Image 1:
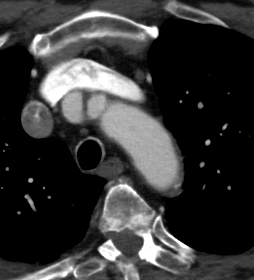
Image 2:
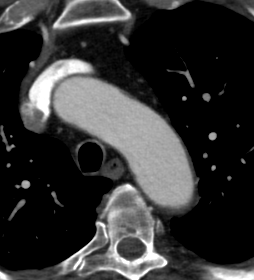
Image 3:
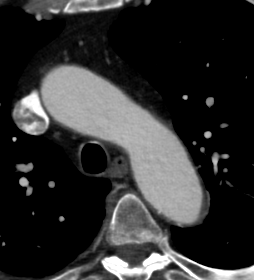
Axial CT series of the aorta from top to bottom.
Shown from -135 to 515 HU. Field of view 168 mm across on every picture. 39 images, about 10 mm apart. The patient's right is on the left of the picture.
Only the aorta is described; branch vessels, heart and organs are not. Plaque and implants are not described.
Images 1 to 3: aortic arch.
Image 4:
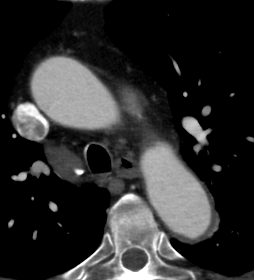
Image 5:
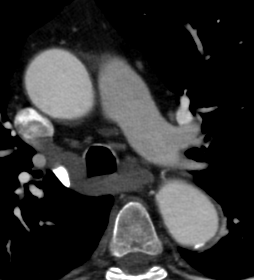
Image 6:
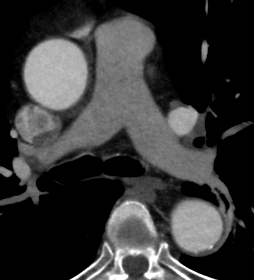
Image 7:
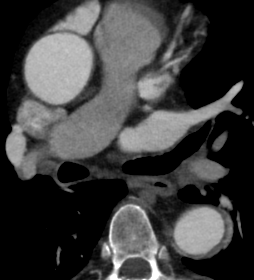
Images 4 to 7: ascending aorta and descending thoracic aorta.
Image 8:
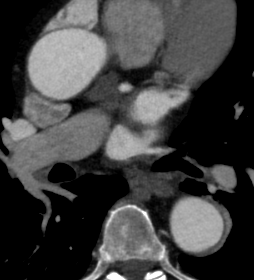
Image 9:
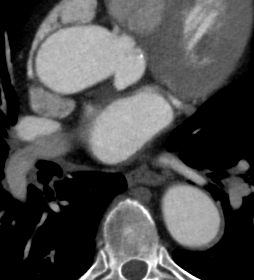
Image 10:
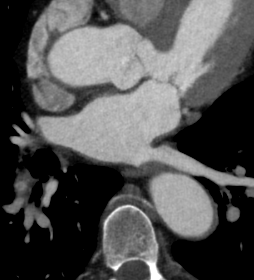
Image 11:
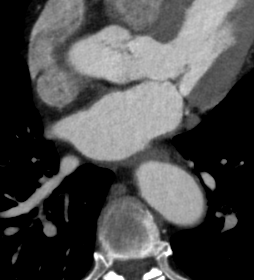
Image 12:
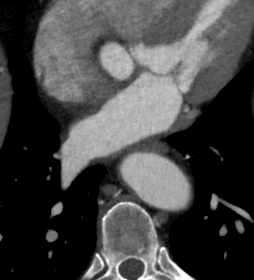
Images 8 to 12: ascending aorta and descending thoracic aorta.
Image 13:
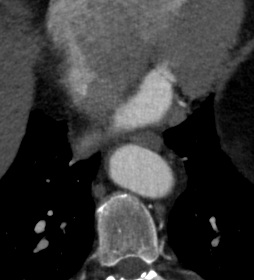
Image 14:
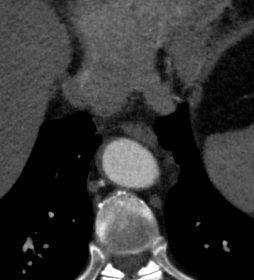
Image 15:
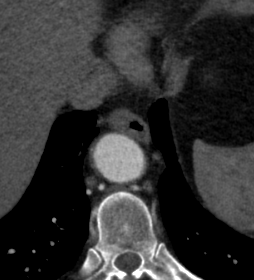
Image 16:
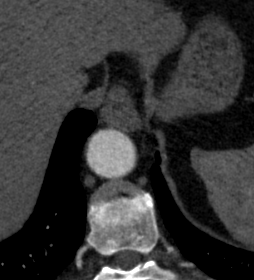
Images 13 to 16: descending thoracic aorta.
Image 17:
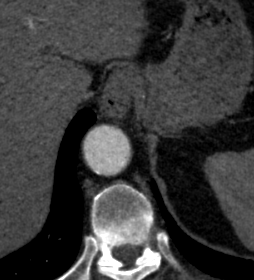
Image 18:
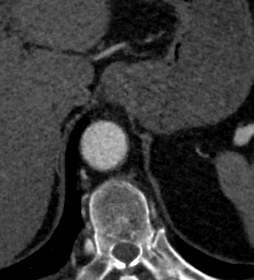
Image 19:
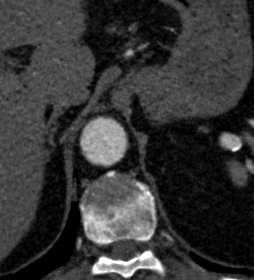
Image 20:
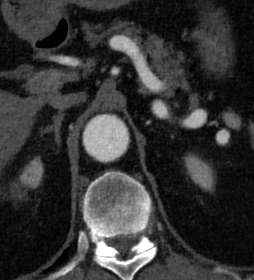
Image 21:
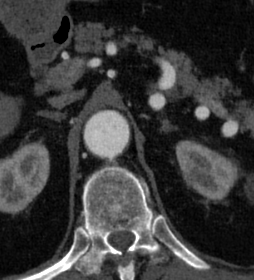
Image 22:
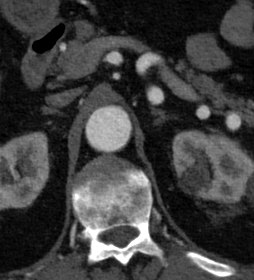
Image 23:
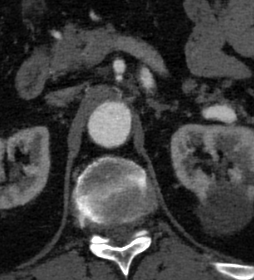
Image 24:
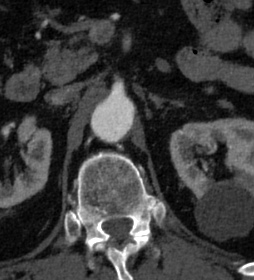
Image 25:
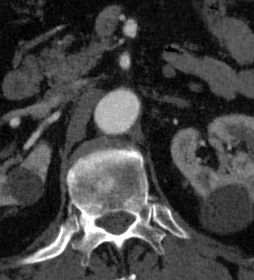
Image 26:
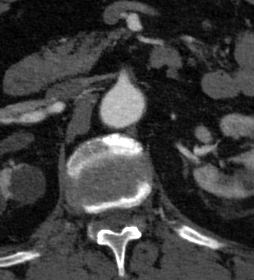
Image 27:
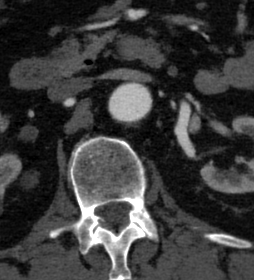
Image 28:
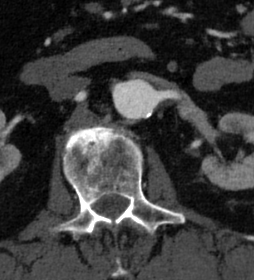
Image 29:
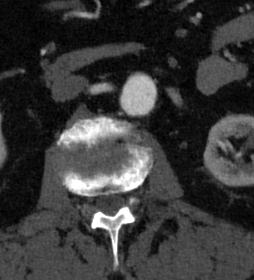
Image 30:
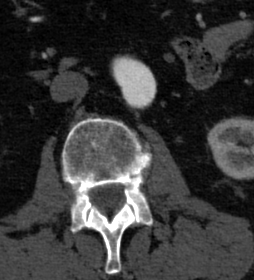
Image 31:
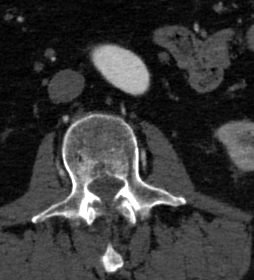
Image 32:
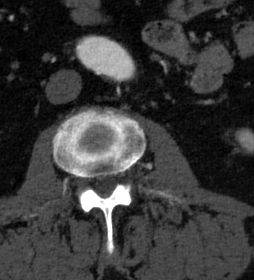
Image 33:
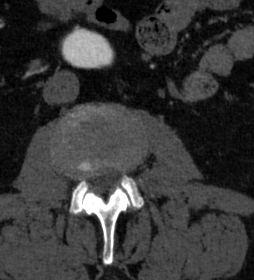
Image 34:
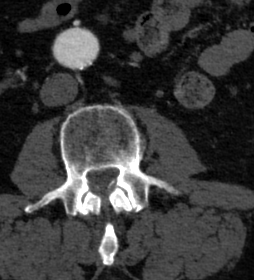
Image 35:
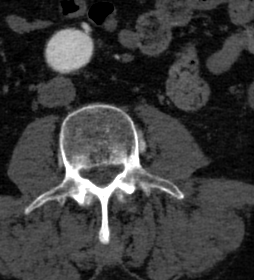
Images 31-35 pass through the abdominal aorta.
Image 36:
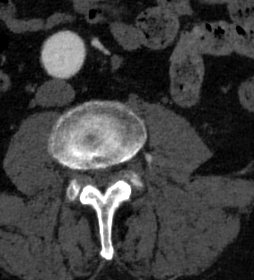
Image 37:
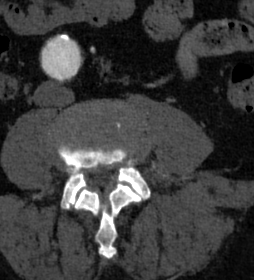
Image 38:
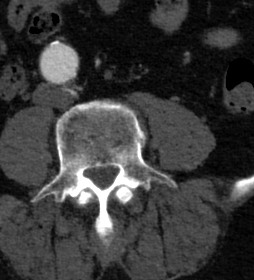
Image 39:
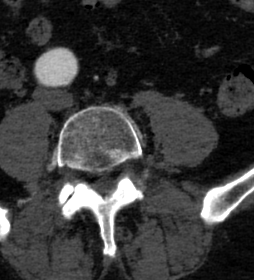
Images 36-39 pass through the abdominal aorta and aortic bifurcation.
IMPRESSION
Contrast-enhanced, arterial phase. Attenuation in the aorta is near 320 HU. No aneurysm or dissection; normal aorta or age-related change in a patient over 70.